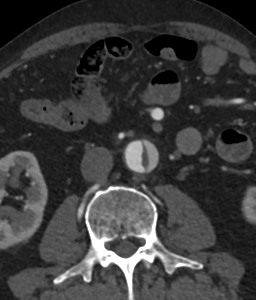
Transverse CT angiogram image through the abdomen.
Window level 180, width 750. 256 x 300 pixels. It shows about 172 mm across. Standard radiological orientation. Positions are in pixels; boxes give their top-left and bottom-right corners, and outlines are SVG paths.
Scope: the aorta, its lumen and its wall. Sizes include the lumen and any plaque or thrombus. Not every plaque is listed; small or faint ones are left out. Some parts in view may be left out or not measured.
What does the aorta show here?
[{"segment": "abdominal aorta", "location": "x1=125 y1=141 x2=157 y2=171", "finding": "dissection", "size": "measuring 23 by 21 mm", "true lumen": "(x=133, y=154), along the right wall", "false lumen": "(x=154, y=158), along the left wall, near 220 HU"}]